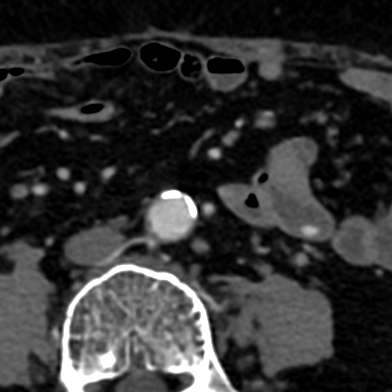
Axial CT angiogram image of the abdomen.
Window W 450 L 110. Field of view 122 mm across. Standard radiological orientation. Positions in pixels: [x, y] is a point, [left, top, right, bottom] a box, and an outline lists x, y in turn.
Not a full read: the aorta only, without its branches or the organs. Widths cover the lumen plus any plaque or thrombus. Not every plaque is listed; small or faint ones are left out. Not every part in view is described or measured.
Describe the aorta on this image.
Abdominal aorta: [146, 187, 199, 239]
- finding: single lumen, without aneurysm or stenosis
- size: measuring 17 by 16 mm
- patent lumen: [170, 217], near 200 HU
- calcified plaque: [173, 194], along the left anterior wall